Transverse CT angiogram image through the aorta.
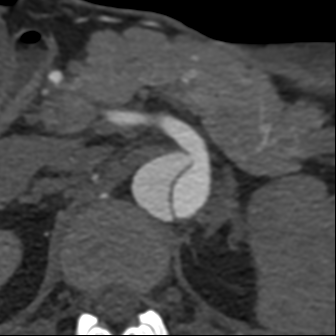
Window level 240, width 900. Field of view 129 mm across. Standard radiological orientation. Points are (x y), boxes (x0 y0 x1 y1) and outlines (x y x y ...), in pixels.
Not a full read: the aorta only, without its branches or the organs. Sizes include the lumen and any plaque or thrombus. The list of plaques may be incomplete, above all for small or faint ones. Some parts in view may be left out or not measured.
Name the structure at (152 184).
False lumen of the aorta.
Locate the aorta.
(132 153 209 220).
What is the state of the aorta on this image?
Dissection.
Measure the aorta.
29 x 25 mm.
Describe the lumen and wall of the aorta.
True lumen: outline (185 159 209 181 209 194 204 204 190 216 177 218 172 215 171 191), along the left wall. False lumen: (152 184), on the right side, near 340 HU.